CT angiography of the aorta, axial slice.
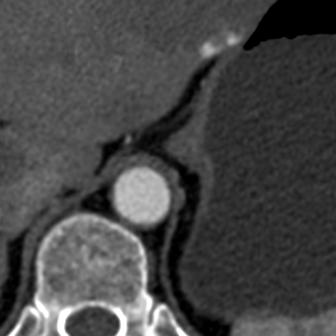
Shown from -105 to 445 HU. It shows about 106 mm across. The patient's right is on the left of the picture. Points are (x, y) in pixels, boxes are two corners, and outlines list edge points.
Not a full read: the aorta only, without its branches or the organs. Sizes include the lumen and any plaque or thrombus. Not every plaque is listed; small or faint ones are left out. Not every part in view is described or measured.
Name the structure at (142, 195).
Patent lumen of the aorta.
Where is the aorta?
(116, 168)-(168, 222).
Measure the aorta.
Diameter about 18 mm.
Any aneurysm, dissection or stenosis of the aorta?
Normal.
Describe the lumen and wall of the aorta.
Patent lumen: about 280 HU.